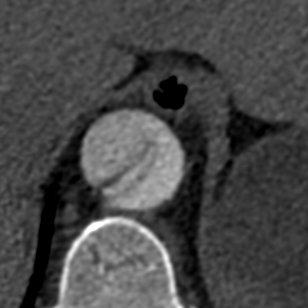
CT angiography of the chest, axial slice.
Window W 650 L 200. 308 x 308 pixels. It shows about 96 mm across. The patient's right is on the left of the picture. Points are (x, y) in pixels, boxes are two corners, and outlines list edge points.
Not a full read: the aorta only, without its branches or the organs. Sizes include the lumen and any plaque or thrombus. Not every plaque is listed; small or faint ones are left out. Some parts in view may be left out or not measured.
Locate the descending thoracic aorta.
Outline (120, 111) (142, 111) (153, 116) (170, 131) (183, 152) (177, 187) (167, 199) (145, 210) (113, 207) (104, 191) (85, 175) (83, 146) (87, 133) (106, 116).
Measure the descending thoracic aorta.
Measuring 32 by 30 mm.
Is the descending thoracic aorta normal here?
Dissection, with two lumens.
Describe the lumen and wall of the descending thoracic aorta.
True lumen: outline (150, 146) (157, 152) (157, 158) (146, 174) (139, 175) (133, 186) (112, 198) (105, 194) (104, 190) (115, 185) (130, 168) (122, 155) (131, 148) (140, 148) (141, 159). False lumen: (114, 138), about 240 HU.